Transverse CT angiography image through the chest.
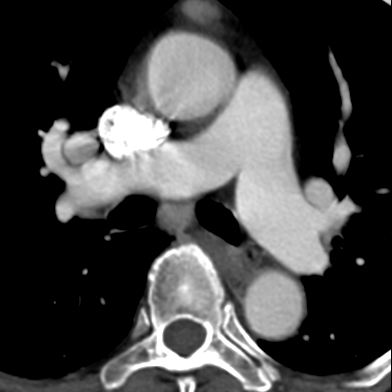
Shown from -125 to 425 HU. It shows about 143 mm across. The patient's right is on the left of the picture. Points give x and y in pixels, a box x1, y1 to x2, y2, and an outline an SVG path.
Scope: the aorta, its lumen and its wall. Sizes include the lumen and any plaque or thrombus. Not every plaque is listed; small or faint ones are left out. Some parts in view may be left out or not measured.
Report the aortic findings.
Ascending aorta x1=146 y1=34 x2=233 y2=119: single lumen, without aneurysm or stenosis, measuring 32 by 31 mm. Lumen: about 250 HU.
Descending aorta x1=245 y1=272 x2=301 y2=337: not aneurysmal, dissected or narrowed, 24 x 21 mm.